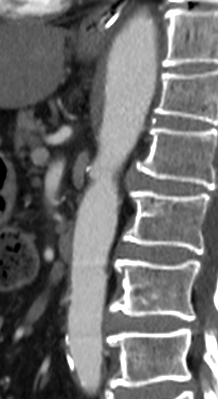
Sagittal CT angiography reformat of the abdominal aorta.
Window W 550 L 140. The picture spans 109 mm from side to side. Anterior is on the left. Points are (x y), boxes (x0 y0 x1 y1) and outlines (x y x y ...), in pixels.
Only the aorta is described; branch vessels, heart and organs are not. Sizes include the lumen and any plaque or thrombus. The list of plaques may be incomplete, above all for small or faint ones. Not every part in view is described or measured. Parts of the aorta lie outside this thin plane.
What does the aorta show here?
Aorta from the diaphragm to the abdominal part outline (137 16 152 17 154 89 134 143 110 177 116 190 116 215 103 266 102 348 99 371 95 371 67 355 73 241 81 204 96 180 90 165 101 152 109 55 118 35): no aneurysm, dissection or stenosis, greatest width here about 24 mm. Wall calcification: (67 338).